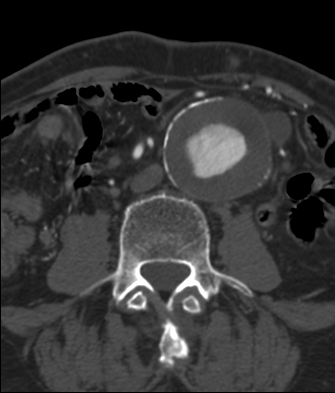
Transverse CT angiogram image through the abdomen.
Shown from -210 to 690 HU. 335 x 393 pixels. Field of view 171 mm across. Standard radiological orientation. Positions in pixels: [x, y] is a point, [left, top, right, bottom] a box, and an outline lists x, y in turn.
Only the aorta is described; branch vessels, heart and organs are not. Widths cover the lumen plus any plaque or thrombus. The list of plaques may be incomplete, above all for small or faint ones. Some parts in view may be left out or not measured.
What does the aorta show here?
Abdominal aorta: [164, 96, 270, 199]
- finding: aneurysm
- size: measuring 56 by 53 mm
- contrast-filled lumen: outline [210, 124, 222, 124, 236, 130, 244, 139, 245, 154, 222, 173, 200, 177, 194, 172, 186, 144, 192, 136]
- non-calcified wall material: [257, 158], about 40 HU